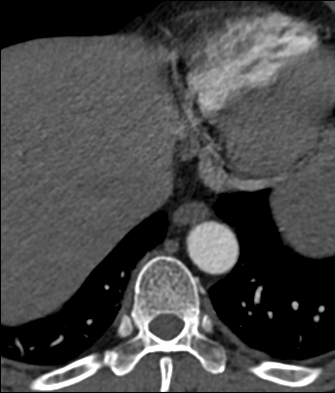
CT angiogram of the chest, axial slice.
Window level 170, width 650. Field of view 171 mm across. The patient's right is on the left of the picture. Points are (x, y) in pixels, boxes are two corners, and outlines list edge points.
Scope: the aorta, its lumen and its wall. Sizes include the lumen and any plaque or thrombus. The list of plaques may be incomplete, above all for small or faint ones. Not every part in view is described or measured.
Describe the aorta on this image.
[{"segment": "descending thoracic aorta", "location": "(189, 223)-(236, 271)", "finding": "single lumen, without aneurysm or stenosis", "size": "measuring 27 by 24 mm", "contrast-filled lumen": "about 310 HU"}]